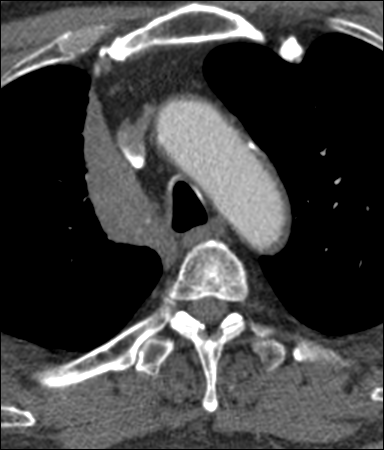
CT angiogram of the upper chest, axial slice.
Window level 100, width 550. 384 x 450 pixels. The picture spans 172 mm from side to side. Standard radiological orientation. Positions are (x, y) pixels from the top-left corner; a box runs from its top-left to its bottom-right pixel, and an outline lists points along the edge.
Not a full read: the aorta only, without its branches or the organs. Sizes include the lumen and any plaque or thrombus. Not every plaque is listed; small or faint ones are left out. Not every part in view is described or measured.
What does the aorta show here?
Aortic arch outline (175, 95) (199, 95) (206, 98) (231, 120) (266, 159) (284, 195) (287, 213) (287, 233) (276, 248) (263, 251) (252, 246) (219, 210) (210, 195) (159, 149) (153, 123) (161, 105): not aneurysmal, dissected or narrowed, cut lengthwise, about 31 mm wide. Patent lumen: near 210 HU. Non-calcified wall material: outline (175, 95) (199, 95) (206, 98) (207, 102) (192, 99) (175, 99) (167, 102) (168, 98); outline (262, 158) (266, 159) (275, 179) (263, 169) (260, 163); outline (284, 223) (287, 223) (284, 240) (276, 248) (269, 249) (281, 234) (281, 226). Wall calcification: (251, 145).